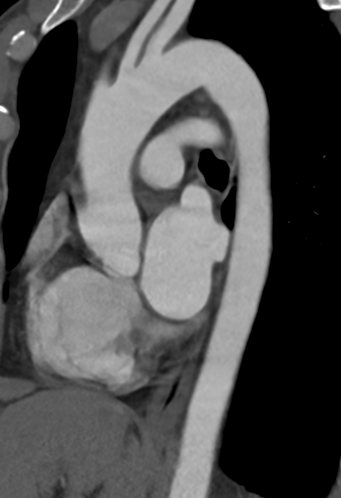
Oblique sagittal (candy-cane) CT angiogram reformat of the thoracic aorta.
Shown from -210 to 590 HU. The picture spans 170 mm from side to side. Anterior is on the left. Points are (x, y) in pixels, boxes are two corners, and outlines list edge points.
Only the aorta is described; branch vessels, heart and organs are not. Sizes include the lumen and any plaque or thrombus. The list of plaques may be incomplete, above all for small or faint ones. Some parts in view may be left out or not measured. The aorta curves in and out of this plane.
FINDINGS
Aorta from the ascending part to the descending thoracic part outline (152, 37) (165, 40) (162, 51) (186, 41) (229, 49) (255, 76) (266, 109) (268, 258) (216, 430) (204, 497) (169, 496) (234, 251) (240, 160) (232, 124) (202, 85) (158, 116) (128, 169) (138, 220) (87, 219) (78, 156) (96, 83) (114, 83) (123, 58) (139, 62): no aneurysm, dissection or stenosis, greatest width here about 31 mm.
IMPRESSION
No aneurysm, dissection or stenosis here.